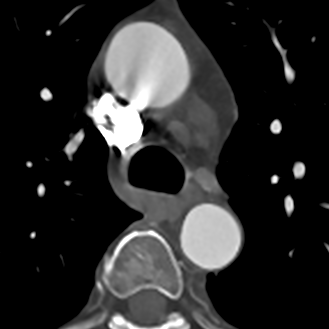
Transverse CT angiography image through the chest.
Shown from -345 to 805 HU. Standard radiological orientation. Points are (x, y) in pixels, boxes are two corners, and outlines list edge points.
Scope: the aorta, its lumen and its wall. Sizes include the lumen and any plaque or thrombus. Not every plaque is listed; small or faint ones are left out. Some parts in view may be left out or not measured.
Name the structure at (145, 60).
Lumen of the ascending aorta.
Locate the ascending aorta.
(107, 22)-(187, 104).
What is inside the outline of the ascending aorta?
Lumen: about 490 HU.
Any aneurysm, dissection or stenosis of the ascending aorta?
Not aneurysmal, dissected or narrowed.
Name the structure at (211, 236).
Lumen of the descending thoracic aorta.
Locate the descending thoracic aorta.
(181, 204)-(240, 267).
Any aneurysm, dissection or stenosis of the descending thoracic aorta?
Single lumen, without aneurysm or stenosis.
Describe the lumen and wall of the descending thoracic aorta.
Lumen: about 550 HU.